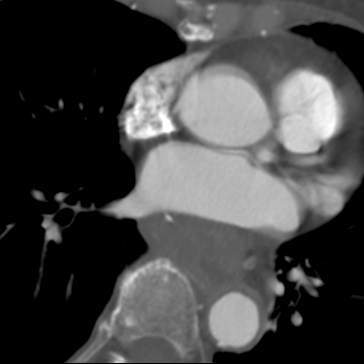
CT angiography of the chest, axial slice.
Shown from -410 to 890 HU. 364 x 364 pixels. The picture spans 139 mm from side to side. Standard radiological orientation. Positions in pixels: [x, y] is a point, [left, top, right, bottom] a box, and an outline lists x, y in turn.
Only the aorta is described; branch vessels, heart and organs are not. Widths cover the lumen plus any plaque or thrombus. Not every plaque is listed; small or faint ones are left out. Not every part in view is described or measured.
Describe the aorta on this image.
Proximal ascending aorta: [177, 70, 271, 146]
- finding: single lumen, without aneurysm or stenosis
- size: about 27 mm wide, cut at a slant
- patent lumen: about 520 HU
Descending aorta: [205, 282, 264, 349]
- finding: no aneurysm, dissection or stenosis
- size: measuring 27 by 22 mm
- patent lumen: [234, 319]
- non-calcified plaque or thrombus: outline [228, 282, 244, 283, 255, 289, 262, 299, 262, 335, 248, 349, 242, 349, 241, 346, 256, 335, 256, 305, 235, 291, 222, 296, 211, 307, 205, 305, 205, 298, 210, 291], on the anterior side